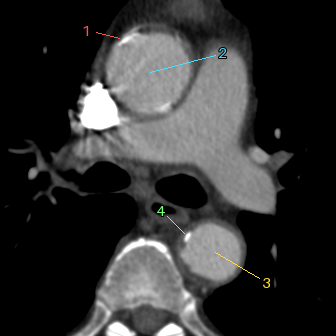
CT angiography of the chest, axial slice.
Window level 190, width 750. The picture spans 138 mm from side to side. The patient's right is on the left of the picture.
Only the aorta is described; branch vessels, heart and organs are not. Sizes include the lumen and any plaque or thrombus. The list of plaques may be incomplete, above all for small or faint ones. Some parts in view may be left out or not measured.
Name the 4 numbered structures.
1. Calcified plaque in the ascending aorta.
2. Patent lumen of the ascending aorta.
3. Patent lumen of the descending aorta.
4. Calcified plaque in the descending aorta.
Borderline calibre of the ascending aorta. Calcified plaque and non-calcified plaque or thrombus.